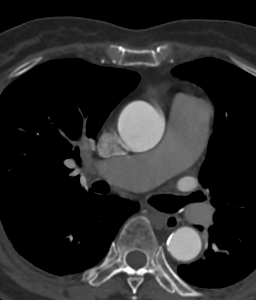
CT angiogram of the chest, axial slice.
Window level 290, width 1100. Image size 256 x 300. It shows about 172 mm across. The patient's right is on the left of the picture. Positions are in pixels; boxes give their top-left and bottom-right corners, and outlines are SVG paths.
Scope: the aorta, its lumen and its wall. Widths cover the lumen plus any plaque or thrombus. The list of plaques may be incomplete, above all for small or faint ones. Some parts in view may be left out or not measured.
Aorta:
Ascending aorta x1=117 y1=101 x2=164 y2=151: no aneurysm, dissection or stenosis, about 34 mm across. Patent lumen: near 500 HU.
Descending aorta x1=166 y1=227 x2=201 y2=261: not aneurysmal, dissected or narrowed, measuring 24 by 23 mm. Patent lumen: near 500 HU. Wall calcification: (x=168, y=241), on the right side.
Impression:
No aneurysm, dissection or stenosis here. Atherosclerosis, with aortic wall calcification.